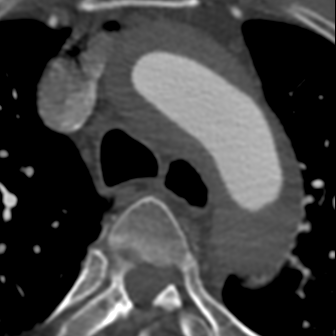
CT angiography of the upper chest, axial slice.
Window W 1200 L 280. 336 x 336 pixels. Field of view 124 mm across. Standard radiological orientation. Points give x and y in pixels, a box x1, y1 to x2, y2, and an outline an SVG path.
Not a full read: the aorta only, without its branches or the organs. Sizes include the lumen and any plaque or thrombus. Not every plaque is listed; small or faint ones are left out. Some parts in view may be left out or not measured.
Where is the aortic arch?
Outline M146 22L190 27L219 45L243 71L246 91L266 122L281 134L299 174L301 201L297 232L270 270L250 269L226 256L213 236L215 198L202 167L191 156L150 138L114 99L106 76L110 53L128 29Z.
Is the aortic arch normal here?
Non-enhancing thickening of the wall.
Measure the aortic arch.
Cut lengthwise, about 42 mm wide.
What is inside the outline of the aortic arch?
Patent lumen: outline M153 51H167L192 58L223 76L254 100L270 127L283 176L281 189L273 202L257 211L242 209L227 192L208 151L133 87L132 69L135 62L143 54Z, taking 45% of the vessel's area. Wall thickening: (x=255, y=241).